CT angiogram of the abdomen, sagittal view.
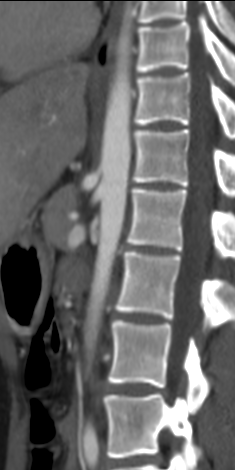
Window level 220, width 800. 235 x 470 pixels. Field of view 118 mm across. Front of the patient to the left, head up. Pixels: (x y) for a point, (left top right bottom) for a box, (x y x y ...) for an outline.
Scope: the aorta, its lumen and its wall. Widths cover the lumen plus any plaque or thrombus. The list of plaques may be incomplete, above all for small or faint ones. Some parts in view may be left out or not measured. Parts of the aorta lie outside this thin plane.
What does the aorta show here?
Aorta from the diaphragm to the abdominal part outline (122 35 127 35 129 41 126 72 131 90 125 208 102 303 98 316 93 317 92 290 99 253 101 214 101 203 93 196 100 178 93 176 101 162 105 119 119 69): normal, greatest width here about 14 mm.